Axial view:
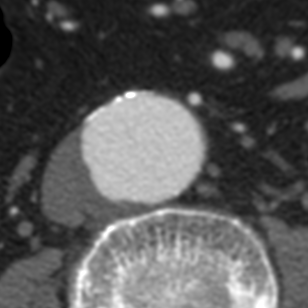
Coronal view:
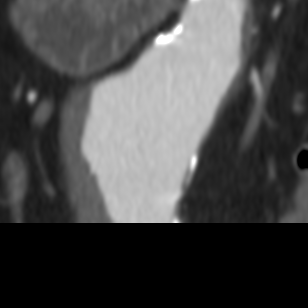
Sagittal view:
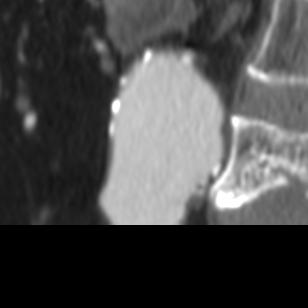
Enlarged CT angiogram views of one spot on the aorta in three planes.
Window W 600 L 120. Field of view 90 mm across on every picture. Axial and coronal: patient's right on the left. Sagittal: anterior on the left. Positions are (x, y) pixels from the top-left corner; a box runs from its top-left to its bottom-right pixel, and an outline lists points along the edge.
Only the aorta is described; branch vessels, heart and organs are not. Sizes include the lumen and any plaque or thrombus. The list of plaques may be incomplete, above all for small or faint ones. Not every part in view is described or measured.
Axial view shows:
Abdominal aorta (83, 92)-(201, 201): aneurysm, 35 x 32 mm. Wall calcification: (130, 95), on the anterior side.
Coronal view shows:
Abdominal aorta (145, 0)-(251, 58): single lumen, without dissection or stenosis; this cut does not show the true width, cut off-center by this plane. Non-calcified plaque or thrombus: (245, 43). Wall calcification: (161, 39).
Abdominal aorta (83, 53)-(243, 222): aneurysm, up to about 33 mm wide on this picture. Wall calcification: (193, 160).
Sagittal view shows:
Abdominal aorta (101, 55)-(221, 224): aneurysmal, greatest width here about 31 mm. Wall calcification: (115, 106); (147, 57); (215, 170).
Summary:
Aneurysm of the abdominal aorta. Calcified and non-calcified wall material.